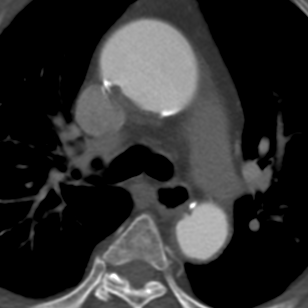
Axial CT angiography image of the chest.
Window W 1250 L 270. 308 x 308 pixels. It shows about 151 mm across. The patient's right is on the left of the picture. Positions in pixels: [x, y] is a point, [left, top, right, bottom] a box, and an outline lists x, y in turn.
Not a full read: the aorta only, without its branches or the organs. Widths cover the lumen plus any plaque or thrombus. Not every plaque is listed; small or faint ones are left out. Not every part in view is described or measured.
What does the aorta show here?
Ascending aorta: [97, 20, 197, 119]
- finding: aneurysmal dilatation
- size: 51 x 48 mm
- non-calcified plaque or thrombus: outline [117, 87, 142, 110, 151, 111, 152, 115, 135, 116, 116, 108, 109, 99, 113, 97], on the right posterior side
- calcified plaque: [106, 83], on the right posterior side; [165, 113], along the left posterior wall
Descending aorta: [171, 203, 228, 261]
- finding: not aneurysmal, dissected or narrowed
- size: measuring 30 by 28 mm
- lumen: about 520 HU
- non-calcified plaque or thrombus: [180, 216], on the right anterior side, near 60 HU
- calcified plaque: [192, 205], on the anterior side